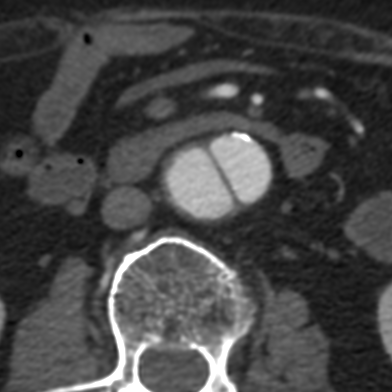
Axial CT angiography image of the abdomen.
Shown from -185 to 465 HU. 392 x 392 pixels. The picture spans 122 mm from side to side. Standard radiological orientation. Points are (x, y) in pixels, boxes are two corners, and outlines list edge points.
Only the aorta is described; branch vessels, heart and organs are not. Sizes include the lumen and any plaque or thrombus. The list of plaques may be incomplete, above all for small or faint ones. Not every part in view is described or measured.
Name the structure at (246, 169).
True lumen of the abdominal aorta.
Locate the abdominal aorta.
(167, 134)-(270, 217).
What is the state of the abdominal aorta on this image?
Dissection, with two lumens.
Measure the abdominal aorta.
Measuring 33 by 23 mm.
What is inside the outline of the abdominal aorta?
True lumen: (246, 169), on the left side, about 290 HU. False lumen: outline (191, 149) (200, 149) (211, 160) (231, 197) (231, 206) (217, 217) (198, 217) (182, 208) (171, 194) (167, 173) (176, 158), on the right posterior side, near 280 HU. Calcified plaque: (245, 137), along the left anterior wall.